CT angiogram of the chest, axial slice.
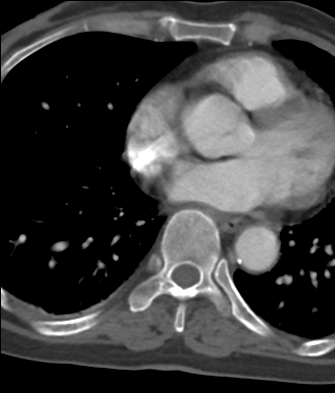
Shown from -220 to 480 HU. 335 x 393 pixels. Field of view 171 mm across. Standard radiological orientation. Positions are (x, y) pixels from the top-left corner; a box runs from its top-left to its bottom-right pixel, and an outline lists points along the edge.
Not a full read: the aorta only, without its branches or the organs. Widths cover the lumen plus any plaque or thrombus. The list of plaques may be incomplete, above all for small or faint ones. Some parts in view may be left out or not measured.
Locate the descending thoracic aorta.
Outline (253, 227) (269, 229) (278, 242) (277, 261) (265, 271) (246, 270) (236, 261) (236, 242) (247, 229).
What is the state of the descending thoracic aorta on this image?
No aneurysm, dissection or stenosis.
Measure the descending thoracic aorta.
Diameter about 23 mm.
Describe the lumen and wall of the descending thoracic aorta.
Lumen: near 260 HU. Calcified plaque: (239, 261), along the right posterior wall.